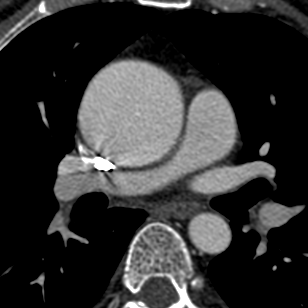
CT angiography of the chest, axial slice.
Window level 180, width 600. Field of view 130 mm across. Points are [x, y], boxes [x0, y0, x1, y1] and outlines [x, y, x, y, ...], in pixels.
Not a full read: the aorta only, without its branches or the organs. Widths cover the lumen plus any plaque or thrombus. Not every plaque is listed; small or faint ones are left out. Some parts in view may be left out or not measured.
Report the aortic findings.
[{"segment": "proximal ascending aorta", "location": "[79, 60, 183, 166]", "finding": "aneurysmal", "size": "measuring 46 by 44 mm"},
{"segment": "descending aorta", "location": "[189, 213, 230, 253]", "finding": "not aneurysmal, dissected or narrowed", "size": "measuring 19 by 16 mm"}]